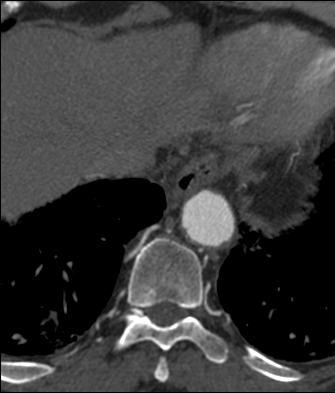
CT angiogram of the aorta, axial slice.
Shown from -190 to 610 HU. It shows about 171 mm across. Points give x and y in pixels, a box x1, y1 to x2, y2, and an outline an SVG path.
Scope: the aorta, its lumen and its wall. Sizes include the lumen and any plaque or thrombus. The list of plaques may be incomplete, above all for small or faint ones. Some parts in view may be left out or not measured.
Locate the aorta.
x1=183 y1=193 x2=232 y2=244.
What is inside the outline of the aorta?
Lumen: about 360 HU.
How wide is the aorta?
About 26 mm across.
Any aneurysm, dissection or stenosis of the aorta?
No aneurysm, dissection or stenosis.